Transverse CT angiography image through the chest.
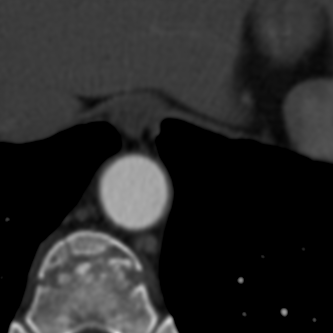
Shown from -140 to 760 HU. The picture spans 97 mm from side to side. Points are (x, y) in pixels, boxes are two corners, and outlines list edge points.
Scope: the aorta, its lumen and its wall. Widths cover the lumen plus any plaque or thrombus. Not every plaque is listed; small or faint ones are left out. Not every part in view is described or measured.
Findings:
Descending thoracic aorta (100, 155)-(168, 227): not aneurysmal, dissected or narrowed, diameter about 21 mm. Contrast-filled lumen: about 450 HU.
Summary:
No aneurysm, dissection or stenosis here.